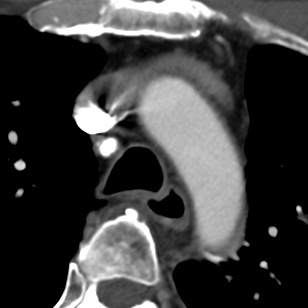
CT angiogram of the upper chest, axial slice.
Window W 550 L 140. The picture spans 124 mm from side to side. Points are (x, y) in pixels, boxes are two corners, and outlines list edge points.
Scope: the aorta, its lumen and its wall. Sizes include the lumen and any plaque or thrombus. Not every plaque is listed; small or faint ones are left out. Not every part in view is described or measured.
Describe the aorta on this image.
Aortic arch: outline (162, 78) (179, 80) (192, 88) (214, 115) (234, 155) (239, 170) (237, 212) (229, 234) (219, 242) (207, 242) (202, 237) (192, 190) (172, 155) (148, 128) (142, 114) (142, 101) (147, 88)
- finding: not aneurysmal, dissected or narrowed
- size: cut lengthwise, about 23 mm wide